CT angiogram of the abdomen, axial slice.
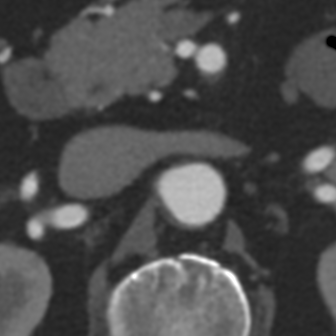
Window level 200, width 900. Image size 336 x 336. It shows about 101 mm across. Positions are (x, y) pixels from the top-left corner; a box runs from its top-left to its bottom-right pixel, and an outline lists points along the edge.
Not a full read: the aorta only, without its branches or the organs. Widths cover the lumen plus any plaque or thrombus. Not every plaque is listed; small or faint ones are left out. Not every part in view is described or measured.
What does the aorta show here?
Abdominal aorta (153, 163)-(223, 229): single lumen, without aneurysm or stenosis, diameter about 21 mm.